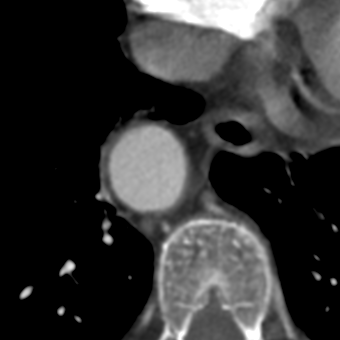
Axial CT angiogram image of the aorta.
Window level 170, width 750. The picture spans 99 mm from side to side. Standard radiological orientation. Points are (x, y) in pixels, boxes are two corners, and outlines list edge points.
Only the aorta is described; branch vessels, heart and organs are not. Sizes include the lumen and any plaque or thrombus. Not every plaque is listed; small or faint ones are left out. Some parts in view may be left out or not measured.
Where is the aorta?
(110, 126)-(187, 210).
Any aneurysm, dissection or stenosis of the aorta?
Single lumen, without aneurysm or stenosis.
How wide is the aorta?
About 24 mm across.
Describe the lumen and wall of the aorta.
Contrast-filled lumen: about 290 HU.